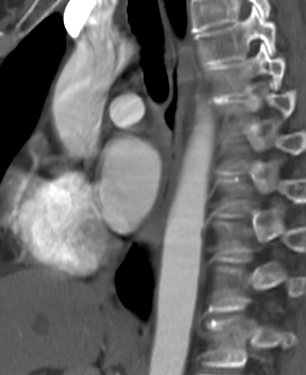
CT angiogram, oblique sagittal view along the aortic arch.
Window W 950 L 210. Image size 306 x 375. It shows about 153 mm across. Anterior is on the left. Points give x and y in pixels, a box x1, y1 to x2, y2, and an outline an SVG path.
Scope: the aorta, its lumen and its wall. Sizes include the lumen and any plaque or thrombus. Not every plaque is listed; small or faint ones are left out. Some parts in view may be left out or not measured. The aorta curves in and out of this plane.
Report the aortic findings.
Aorta from the ascending part to the arch outline M99 25H111L133 53L114 75L98 107L106 125L102 148L83 163L78 159L77 164L59 151L55 141L51 95L66 71L68 55L78 49L81 31Z: not aneurysmal, dissected or narrowed, up to about 25 mm wide on this picture.
Descending thoracic aorta outline M207 111L210 156L205 190L209 203L203 246L199 248L197 290L182 371L181 374H150L158 324L164 239L174 203V180L182 178L194 128L201 123V112L207 118Z: no aneurysm, dissection or stenosis, up to about 19 mm wide on this picture. Non-calcified plaque or thrombus: (x=177, y=183).